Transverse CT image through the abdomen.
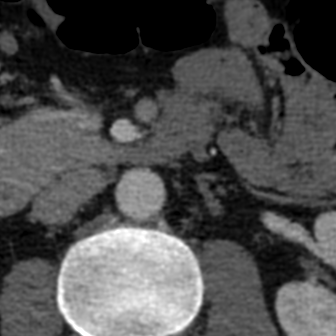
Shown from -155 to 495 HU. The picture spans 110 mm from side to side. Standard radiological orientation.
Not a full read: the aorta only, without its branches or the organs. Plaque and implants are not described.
The image passes through the abdominal aorta.
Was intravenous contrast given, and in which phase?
Contrast-enhanced, arterial phase. Attenuation in the aorta is near 220 HU.
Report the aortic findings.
Normal aorta.